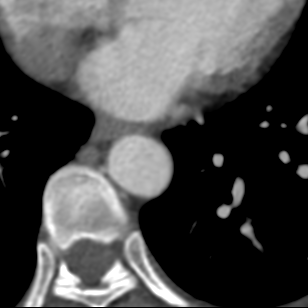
CT angiography of the chest, axial slice.
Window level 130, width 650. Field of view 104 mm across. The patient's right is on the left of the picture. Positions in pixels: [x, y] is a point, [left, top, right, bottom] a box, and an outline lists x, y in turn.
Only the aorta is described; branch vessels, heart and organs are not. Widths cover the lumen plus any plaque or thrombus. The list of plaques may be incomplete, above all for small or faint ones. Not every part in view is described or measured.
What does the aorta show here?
[{"segment": "descending thoracic aorta", "location": "outline [124, 136, 147, 138, 165, 152, 169, 176, 155, 194, 131, 192, 109, 174, 111, 149]", "finding": "normal", "size": "measuring 22 by 19 mm"}]